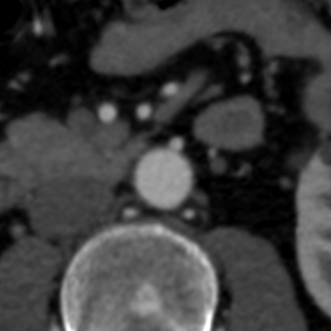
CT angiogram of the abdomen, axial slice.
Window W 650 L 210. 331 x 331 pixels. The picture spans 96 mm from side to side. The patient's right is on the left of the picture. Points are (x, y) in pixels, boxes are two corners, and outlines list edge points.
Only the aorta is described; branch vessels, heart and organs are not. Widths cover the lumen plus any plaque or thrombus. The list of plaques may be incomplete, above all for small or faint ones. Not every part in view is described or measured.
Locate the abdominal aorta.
Outline (156, 150) (174, 150) (189, 169) (189, 188) (170, 207) (154, 205) (137, 188) (139, 163).
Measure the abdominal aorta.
About 16 mm across.
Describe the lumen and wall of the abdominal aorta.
Patent lumen: about 290 HU.
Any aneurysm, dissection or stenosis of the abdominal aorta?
Single lumen, without aneurysm or stenosis.